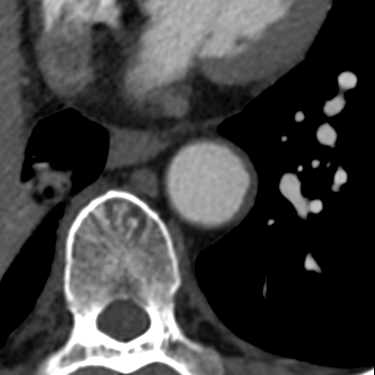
Transverse CT angiogram image through the chest.
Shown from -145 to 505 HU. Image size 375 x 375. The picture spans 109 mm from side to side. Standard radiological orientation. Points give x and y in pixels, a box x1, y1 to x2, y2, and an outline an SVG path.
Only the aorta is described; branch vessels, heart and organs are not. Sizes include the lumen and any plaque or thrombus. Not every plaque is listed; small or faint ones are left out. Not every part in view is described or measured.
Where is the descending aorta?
x1=163 y1=141 x2=257 y2=234.
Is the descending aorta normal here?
No aneurysm, dissection or stenosis.
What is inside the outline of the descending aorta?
Lumen: outline M194 145H214L225 150V156L231 155L245 173V181L238 183L243 187L241 199L220 220L189 218L170 192L175 160Z. Non-calcified wall material: (x=235, y=218), along the left posterior wall, about 30 HU.
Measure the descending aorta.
27 x 27 mm.